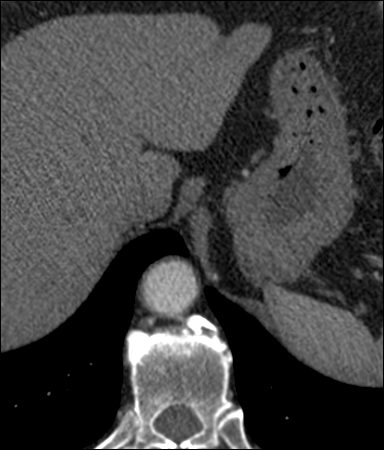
Axial CT angiography image of the chest.
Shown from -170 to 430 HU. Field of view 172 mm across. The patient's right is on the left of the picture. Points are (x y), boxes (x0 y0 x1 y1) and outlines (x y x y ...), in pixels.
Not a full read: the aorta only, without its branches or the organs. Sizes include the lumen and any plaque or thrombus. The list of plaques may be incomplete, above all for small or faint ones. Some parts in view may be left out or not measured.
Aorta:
Descending aorta (147 263 194 312): no aneurysm, dissection or stenosis, measuring 23 by 21 mm.
IMPRESSION
No aneurysm, dissection or stenosis here.